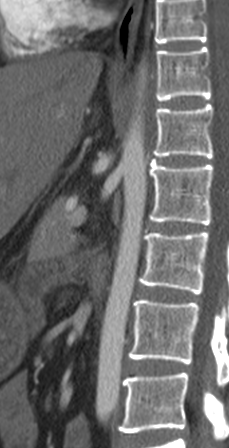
Sagittal CT angiogram reformat of the abdominal aorta.
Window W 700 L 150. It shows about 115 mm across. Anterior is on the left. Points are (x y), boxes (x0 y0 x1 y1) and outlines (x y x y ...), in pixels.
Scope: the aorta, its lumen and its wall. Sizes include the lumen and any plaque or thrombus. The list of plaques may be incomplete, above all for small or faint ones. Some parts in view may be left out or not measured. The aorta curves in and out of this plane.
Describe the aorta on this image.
Abdominal aorta outline (136 109 143 110 140 120 143 122 147 180 140 248 124 327 117 410 97 410 102 322 125 212 124 184 116 167): not aneurysmal, dissected or narrowed, greatest width here about 13 mm.